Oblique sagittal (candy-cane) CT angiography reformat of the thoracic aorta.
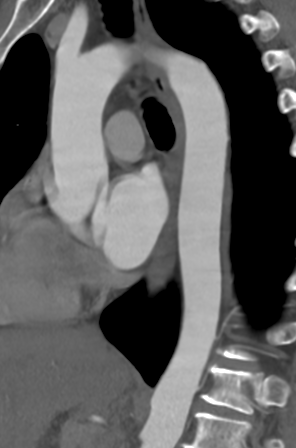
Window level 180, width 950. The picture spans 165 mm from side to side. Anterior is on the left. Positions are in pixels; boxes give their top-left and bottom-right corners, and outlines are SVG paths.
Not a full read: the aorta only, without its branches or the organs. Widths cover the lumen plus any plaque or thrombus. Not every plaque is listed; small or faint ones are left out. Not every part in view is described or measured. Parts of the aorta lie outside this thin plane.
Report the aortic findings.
[{"segment": "aorta from the ascending part to the arch", "location": "x1=49 y1=44 x2=128 y2=224", "finding": "single lumen, without aneurysm or stenosis", "size": "up to about 31 mm wide on this picture"},
{"segment": "aorta from the descending thoracic part to the diaphragm", "location": "outline M170 52L202 63L223 101L227 140L218 239L220 296L214 338L181 435L173 447H141L140 434L150 415L151 398L178 347L186 307L178 212L187 137L181 104L163 60H159L160 55L162 58Z", "finding": "no aneurysm, dissection or stenosis", "size": "greatest width here about 23 mm"}]